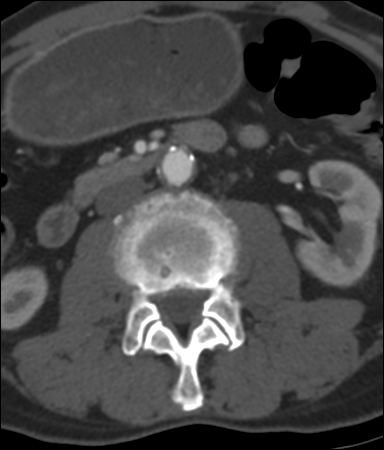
Transverse CT angiogram image through the abdomen.
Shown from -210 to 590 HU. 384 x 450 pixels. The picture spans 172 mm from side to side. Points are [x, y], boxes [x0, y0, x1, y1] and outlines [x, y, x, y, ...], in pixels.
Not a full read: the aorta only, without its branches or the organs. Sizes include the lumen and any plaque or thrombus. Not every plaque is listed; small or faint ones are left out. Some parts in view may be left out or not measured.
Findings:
Abdominal aorta [159, 147, 195, 188]: not aneurysmal, dissected or narrowed, 19 x 16 mm. Patent lumen: outline [179, 148, 191, 161, 191, 174, 181, 183, 169, 183, 162, 170, 162, 161, 170, 151, 175, 152]. Wall calcification: [173, 148], along the anterior wall; [192, 158], along the left anterior wall.
Summary:
No aneurysm, dissection or stenosis here. Atherosclerosis, with aortic wall calcification.